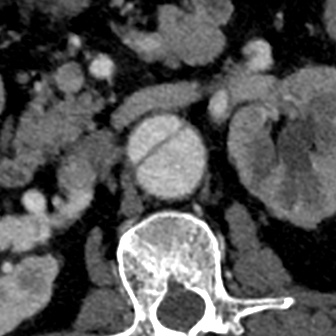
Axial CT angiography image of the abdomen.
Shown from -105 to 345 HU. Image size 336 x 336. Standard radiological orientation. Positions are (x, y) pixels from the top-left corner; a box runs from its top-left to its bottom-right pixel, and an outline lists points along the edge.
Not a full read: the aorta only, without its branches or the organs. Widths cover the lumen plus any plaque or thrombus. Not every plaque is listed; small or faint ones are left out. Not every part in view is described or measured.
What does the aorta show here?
Abdominal aorta (124, 114)-(204, 199): dissection, with two lumens. True lumen: outline (161, 114) (176, 116) (183, 123) (183, 128) (149, 162) (144, 164) (140, 160) (133, 165) (126, 149) (130, 136) (146, 118), along the right anterior wall, near 210 HU. False lumen: outline (184, 127) (189, 127) (200, 138) (204, 148) (202, 175) (198, 183) (180, 197) (156, 196) (143, 188) (137, 174), on the left posterior side, about 210 HU.